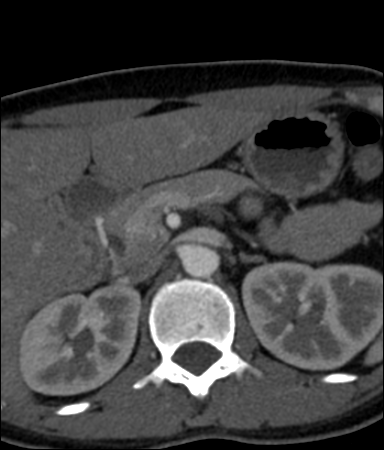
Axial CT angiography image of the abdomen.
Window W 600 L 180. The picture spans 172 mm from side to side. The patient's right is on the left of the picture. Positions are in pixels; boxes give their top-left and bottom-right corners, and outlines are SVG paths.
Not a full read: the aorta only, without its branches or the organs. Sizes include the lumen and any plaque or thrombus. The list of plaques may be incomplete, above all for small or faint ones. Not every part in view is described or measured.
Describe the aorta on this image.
Abdominal aorta outline M183 245L201 246L212 251L218 257L216 268L208 276L192 275L180 257V248Z: unremarkable, about 14 mm wide, cut at a slant.